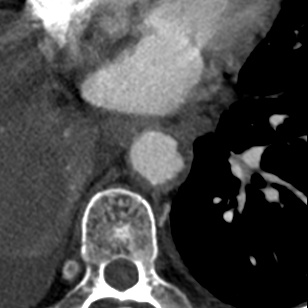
CT angiogram of the chest, axial slice.
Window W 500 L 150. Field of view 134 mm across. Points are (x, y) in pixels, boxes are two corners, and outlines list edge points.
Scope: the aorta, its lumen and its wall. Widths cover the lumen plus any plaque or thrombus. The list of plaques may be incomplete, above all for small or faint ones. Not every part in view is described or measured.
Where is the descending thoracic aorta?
(131, 128)-(191, 187).
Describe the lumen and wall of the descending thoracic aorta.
Contrast-filled lumen: outline (148, 131) (151, 136) (161, 133) (173, 139) (176, 142) (176, 156) (182, 162) (182, 165) (161, 183) (152, 182) (139, 170) (135, 170) (131, 158) (132, 145). Non-calcified wall material: (184, 151), on the left side, about 30 HU.
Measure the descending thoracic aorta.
Diameter about 26 mm.
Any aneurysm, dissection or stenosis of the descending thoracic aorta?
No aneurysm, dissection or stenosis.